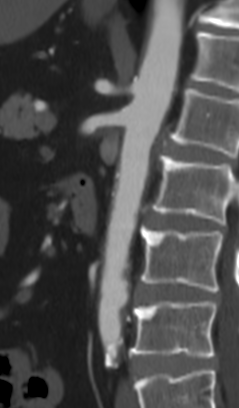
Sagittal CT angiogram reformat of the abdominal aorta.
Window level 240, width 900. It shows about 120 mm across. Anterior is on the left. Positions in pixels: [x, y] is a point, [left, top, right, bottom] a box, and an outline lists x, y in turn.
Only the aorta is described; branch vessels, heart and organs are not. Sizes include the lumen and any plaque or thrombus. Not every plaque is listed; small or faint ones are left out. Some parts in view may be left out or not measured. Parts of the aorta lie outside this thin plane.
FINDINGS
Aorta from the descending thoracic part to the abdominal part outline [156, 0, 177, 0, 180, 7, 177, 72, 150, 146, 127, 247, 131, 288, 127, 315, 119, 319, 120, 357, 117, 365, 104, 365, 97, 314, 99, 264, 105, 257, 122, 156, 123, 109, 134, 97, 132, 84, 146, 54]: not aneurysmal, dissected or narrowed, up to about 20 mm wide on this picture. Non-calcified wall material: [123, 312]; [127, 273]. Wall calcification: [108, 363]; [110, 347].
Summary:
No aneurysm, dissection or stenosis here. Atherosclerosis, with calcified plaque and non-calcified plaque or thrombus.